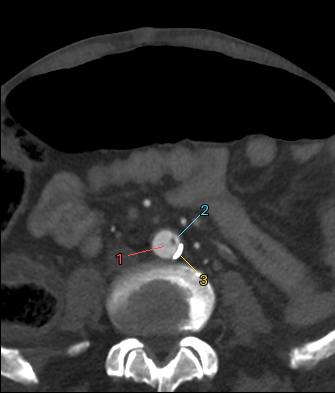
CT angiogram of the abdomen, axial slice.
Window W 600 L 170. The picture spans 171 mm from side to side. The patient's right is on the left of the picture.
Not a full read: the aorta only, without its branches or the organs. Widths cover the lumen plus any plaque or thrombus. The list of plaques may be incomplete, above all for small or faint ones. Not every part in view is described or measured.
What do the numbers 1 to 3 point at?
1. Patent lumen of the abdominal aorta.
2. Non-calcified plaque or thrombus in the abdominal aorta.
3. Calcified plaque in the abdominal aorta.
No aneurysm, dissection or stenosis here. Atherosclerosis, with calcified and non-calcified wall material.